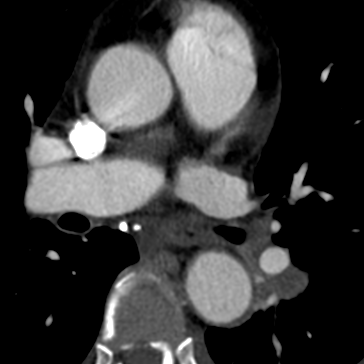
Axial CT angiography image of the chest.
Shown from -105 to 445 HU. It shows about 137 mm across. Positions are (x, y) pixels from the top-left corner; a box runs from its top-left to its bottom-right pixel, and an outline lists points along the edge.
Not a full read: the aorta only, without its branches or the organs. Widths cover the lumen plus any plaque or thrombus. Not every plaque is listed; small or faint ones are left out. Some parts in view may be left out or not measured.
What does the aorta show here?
Ascending aorta outline (122, 44) (133, 44) (152, 53) (171, 82) (171, 99) (167, 107) (154, 120) (133, 129) (117, 129) (88, 102) (88, 84) (97, 60) (109, 48): single lumen, without aneurysm or stenosis, 32 x 30 mm. Patent lumen: about 270 HU.
Descending thoracic aorta outline (204, 252) (223, 252) (231, 256) (247, 272) (251, 281) (251, 299) (247, 308) (230, 321) (208, 321) (188, 298) (186, 279) (189, 267): single lumen, without aneurysm or stenosis, measuring 28 by 24 mm.